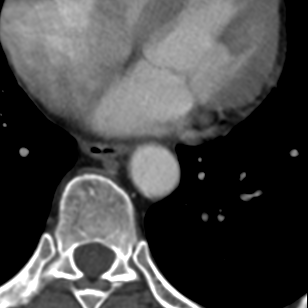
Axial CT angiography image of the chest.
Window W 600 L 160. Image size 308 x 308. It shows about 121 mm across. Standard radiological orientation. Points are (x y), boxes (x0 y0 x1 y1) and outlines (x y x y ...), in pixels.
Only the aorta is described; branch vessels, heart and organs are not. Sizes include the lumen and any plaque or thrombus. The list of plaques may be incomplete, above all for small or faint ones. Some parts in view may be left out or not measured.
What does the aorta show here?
Descending aorta outline (144 146 164 148 174 158 177 179 167 191 146 194 134 181 132 158): no aneurysm, dissection or stenosis, about 19 mm across. Lumen: near 260 HU.